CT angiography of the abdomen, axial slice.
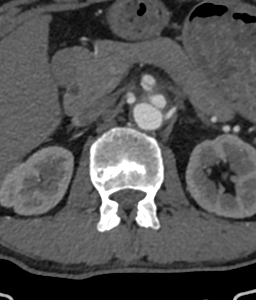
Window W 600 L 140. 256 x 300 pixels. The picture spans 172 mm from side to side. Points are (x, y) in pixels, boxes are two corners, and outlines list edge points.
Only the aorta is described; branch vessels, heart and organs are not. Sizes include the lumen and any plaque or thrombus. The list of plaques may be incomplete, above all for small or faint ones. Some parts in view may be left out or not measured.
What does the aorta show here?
Abdominal aorta outline (156, 95) (161, 95) (163, 97) (166, 106) (171, 110) (171, 114) (163, 118) (160, 124) (155, 128) (142, 128) (135, 120) (134, 108) (138, 104) (147, 102) (152, 96): dissection, 26 x 20 mm. True lumen: outline (141, 103) (151, 105) (160, 112) (161, 121) (157, 127) (145, 129) (135, 120) (134, 108), along the right posterior wall, about 280 HU. False lumen: (158, 101), along the left anterior wall, about 270 HU.